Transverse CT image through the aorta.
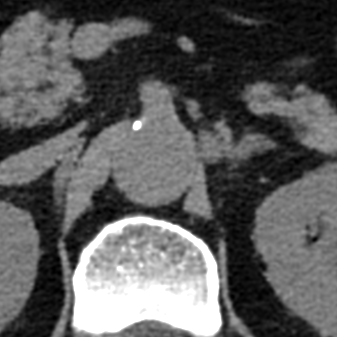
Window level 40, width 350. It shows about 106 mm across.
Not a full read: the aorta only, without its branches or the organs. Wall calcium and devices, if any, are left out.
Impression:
No intravenous contrast. The aortic blood measures about 40 HU. No aortic aneurysm.